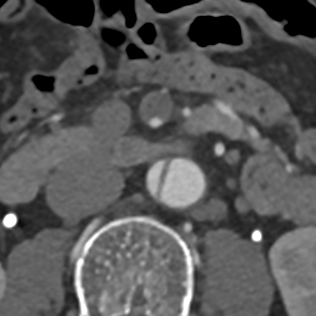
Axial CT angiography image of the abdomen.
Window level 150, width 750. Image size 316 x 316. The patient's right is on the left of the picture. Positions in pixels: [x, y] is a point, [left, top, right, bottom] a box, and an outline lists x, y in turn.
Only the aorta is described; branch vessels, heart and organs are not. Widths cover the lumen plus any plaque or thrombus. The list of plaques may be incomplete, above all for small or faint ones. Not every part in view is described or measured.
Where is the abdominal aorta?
Outline [174, 157, 195, 161, 205, 173, 203, 196, 184, 209, 156, 200, 146, 187, 149, 168, 158, 159].
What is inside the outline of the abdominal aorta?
True lumen: outline [159, 159, 165, 161, 164, 173, 159, 180, 157, 194, 153, 196, 146, 187, 146, 174], along the right wall. False lumen: [183, 183], near 310 HU.
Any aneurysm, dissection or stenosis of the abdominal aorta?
Dissected, with a true and a false lumen.